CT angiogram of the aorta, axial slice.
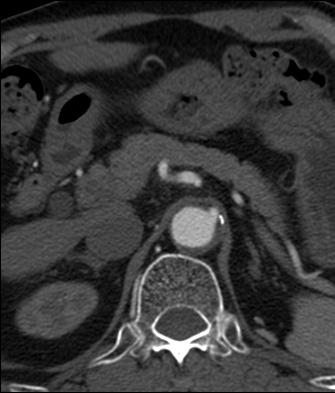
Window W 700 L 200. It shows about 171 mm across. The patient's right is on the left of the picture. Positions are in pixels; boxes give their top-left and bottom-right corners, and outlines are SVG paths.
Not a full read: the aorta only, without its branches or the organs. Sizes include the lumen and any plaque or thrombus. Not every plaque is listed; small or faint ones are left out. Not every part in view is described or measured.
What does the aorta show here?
Aorta outline M191 203L215 208L223 218L218 240L204 252L184 251L173 240L170 232L173 216L180 208Z: wider than usual, measuring 27 by 26 mm. Lumen: outline M185 207L199 208L206 213L210 208L218 211L214 231L210 240L205 244L190 247L177 243L173 237V217Z. Non-calcified plaque or thrombus: (x=201, y=206), on the anterior side; outline M216 225L220 228L218 240L207 251L191 253L178 246L180 244L195 248L205 245L214 236Z, on the left posterior side.